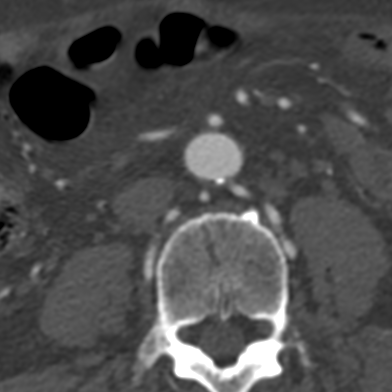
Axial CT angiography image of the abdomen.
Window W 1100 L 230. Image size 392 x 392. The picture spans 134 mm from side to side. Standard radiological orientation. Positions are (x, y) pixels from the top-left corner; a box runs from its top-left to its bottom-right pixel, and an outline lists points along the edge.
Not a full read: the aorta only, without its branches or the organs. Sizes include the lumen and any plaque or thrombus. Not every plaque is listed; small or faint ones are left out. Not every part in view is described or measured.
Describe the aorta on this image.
Abdominal aorta (187, 134)-(241, 186): no aneurysm, dissection or stenosis, diameter about 18 mm. Calcified plaque: (220, 180), along the posterior wall.